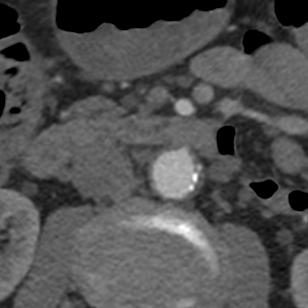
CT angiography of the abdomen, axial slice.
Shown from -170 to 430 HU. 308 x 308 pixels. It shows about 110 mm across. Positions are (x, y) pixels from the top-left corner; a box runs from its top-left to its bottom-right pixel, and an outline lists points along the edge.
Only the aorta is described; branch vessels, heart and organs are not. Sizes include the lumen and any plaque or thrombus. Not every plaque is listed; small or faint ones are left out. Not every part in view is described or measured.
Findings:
Abdominal aorta outline (167, 144) (182, 144) (190, 148) (201, 163) (201, 178) (197, 186) (182, 197) (167, 197) (159, 193) (148, 178) (151, 156): no aneurysm, dissection or stenosis, 20 x 19 mm. Contrast-filled lumen: outline (171, 151) (186, 153) (194, 169) (188, 191) (180, 197) (166, 196) (157, 188) (153, 177) (153, 165) (157, 159). Non-calcified wall material: outline (167, 144) (182, 144) (190, 148) (198, 161) (193, 163) (183, 149) (165, 152) (152, 163) (151, 156), along the anterior wall. Calcified plaque: (194, 177), along the left wall.
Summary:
No aneurysm, dissection or stenosis here. Atherosclerosis, with calcified plaque and non-calcified plaque or thrombus.